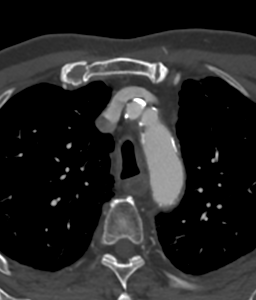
Axial CT angiography image of the upper chest.
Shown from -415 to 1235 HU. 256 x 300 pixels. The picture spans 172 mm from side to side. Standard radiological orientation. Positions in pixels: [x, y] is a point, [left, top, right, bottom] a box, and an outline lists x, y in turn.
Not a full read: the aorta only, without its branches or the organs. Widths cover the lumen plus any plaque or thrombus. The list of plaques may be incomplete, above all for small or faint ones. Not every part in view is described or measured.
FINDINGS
Aortic arch outline [132, 97, 147, 99, 151, 105, 158, 109, 159, 122, 171, 134, 178, 148, 178, 159, 182, 168, 182, 184, 174, 204, 158, 206, 151, 198, 152, 187, 150, 183, 150, 171, 144, 148, 139, 140, 138, 125, 128, 116, 128, 103]: single lumen, without aneurysm or stenosis, cut lengthwise, about 22 mm wide. Wall calcification: [128, 115]; [139, 100]; [141, 123]; [154, 109]; [172, 142].
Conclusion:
No aneurysm, dissection or stenosis here. Atherosclerosis, with aortic wall calcification.